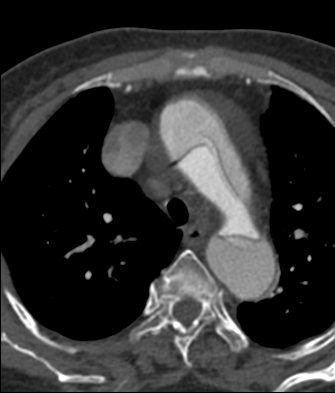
Axial CT angiography image of the upper chest.
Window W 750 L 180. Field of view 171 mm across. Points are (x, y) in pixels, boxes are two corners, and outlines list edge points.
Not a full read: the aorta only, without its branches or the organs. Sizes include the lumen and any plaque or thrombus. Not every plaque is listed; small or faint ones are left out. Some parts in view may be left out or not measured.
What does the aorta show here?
Aortic arch outline (182, 98) (195, 98) (205, 103) (218, 116) (247, 176) (248, 211) (258, 233) (270, 246) (274, 258) (273, 279) (269, 287) (258, 298) (239, 298) (220, 281) (208, 263) (208, 243) (223, 224) (223, 215) (174, 166) (160, 135) (162, 111) (168, 103): dissected, with a true and a false lumen, seen along its length, about 32 mm in width. True lumen: outline (202, 139) (211, 141) (222, 155) (220, 168) (235, 185) (241, 200) (248, 208) (252, 222) (259, 234) (255, 239) (234, 241) (219, 235) (219, 229) (224, 220) (223, 215) (175, 167) (178, 161) (185, 156) (186, 148) (193, 141). False lumen: outline (182, 98) (195, 98) (199, 102) (205, 103) (222, 122) (247, 176) (248, 205) (242, 200) (236, 185) (221, 168) (223, 155) (211, 140) (195, 139) (185, 148) (182, 158) (170, 159) (161, 139) (160, 115) (168, 103); outline (215, 235) (234, 242) (253, 241) (260, 236) (268, 243) (274, 258) (274, 275) (269, 287) (258, 298) (239, 298) (220, 281) (210, 268) (207, 260) (207, 248) (211, 238).